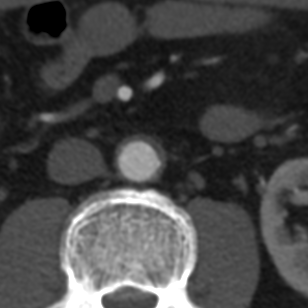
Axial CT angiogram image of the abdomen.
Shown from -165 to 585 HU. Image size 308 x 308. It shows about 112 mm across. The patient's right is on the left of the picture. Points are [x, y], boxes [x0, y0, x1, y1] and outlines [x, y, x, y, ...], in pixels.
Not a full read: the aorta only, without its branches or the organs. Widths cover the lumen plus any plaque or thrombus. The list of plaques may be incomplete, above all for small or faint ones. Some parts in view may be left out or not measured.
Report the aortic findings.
Abdominal aorta: outline [132, 135, 154, 138, 166, 153, 166, 168, 162, 176, 147, 187, 125, 184, 113, 168, 113, 154, 117, 146]
- finding: no aneurysm, dissection or stenosis
- size: 20 x 19 mm
- contrast-filled lumen: outline [131, 142, 147, 144, 159, 161, 155, 172, 145, 180, 133, 180, 119, 168, 119, 155]
- non-calcified wall material: outline [160, 166, 165, 168, 162, 176, 147, 187, 132, 187, 121, 180, 124, 176, 132, 181, 145, 181], along the posterior wall; outline [132, 135, 154, 138, 162, 146, 166, 158, 159, 158, 143, 141, 130, 141, 117, 154, 117, 146], along the anterior wall